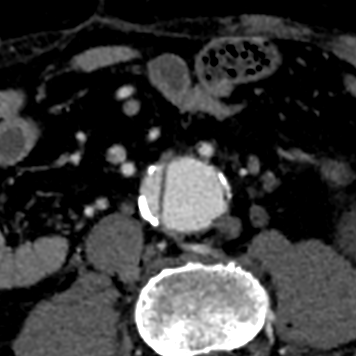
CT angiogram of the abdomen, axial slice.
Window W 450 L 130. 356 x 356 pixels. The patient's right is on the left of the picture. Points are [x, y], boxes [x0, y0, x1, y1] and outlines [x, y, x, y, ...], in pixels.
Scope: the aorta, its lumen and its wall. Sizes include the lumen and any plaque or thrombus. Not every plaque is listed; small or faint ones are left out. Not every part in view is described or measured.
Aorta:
Abdominal aorta outline [202, 155, 228, 178, 233, 187, 233, 197, 228, 201, 226, 211, 216, 216, 207, 227, 193, 232, 180, 232, 164, 225, 152, 227, 145, 223, 137, 215, 135, 199, 142, 188, 147, 168, 177, 157]: dissection. True lumen: [150, 189], on the right side, about 220 HU. False lumen: outline [177, 157, 207, 161, 209, 166, 217, 169, 219, 180, 227, 191, 224, 196, 226, 211, 216, 216, 207, 227, 193, 232, 165, 227, 160, 217, 165, 171, 162, 171, 162, 180, 157, 182, 156, 165, 168, 164], about 240 HU. Calcified plaque: [142, 205], on the right posterior side; [151, 169], along the right anterior wall; [222, 179], along the left wall.
Impression:
Dissection of the abdominal aorta. Aortic wall calcification.